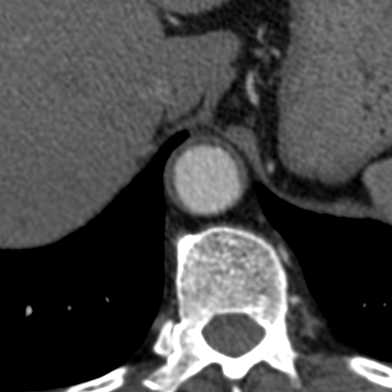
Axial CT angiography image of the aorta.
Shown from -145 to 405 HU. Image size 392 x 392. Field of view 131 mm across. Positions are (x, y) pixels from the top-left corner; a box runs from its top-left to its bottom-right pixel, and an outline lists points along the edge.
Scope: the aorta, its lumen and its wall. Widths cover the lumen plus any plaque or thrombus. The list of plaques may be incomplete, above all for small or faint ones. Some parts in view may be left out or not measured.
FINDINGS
Aorta outline (194, 149) (219, 149) (233, 163) (237, 193) (222, 208) (210, 212) (193, 210) (178, 191) (176, 167) (180, 159): not aneurysmal, dissected or narrowed, diameter about 21 mm.
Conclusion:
No aneurysm, dissection or stenosis here.